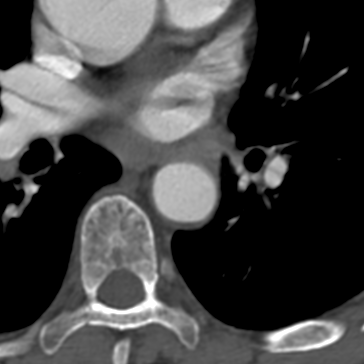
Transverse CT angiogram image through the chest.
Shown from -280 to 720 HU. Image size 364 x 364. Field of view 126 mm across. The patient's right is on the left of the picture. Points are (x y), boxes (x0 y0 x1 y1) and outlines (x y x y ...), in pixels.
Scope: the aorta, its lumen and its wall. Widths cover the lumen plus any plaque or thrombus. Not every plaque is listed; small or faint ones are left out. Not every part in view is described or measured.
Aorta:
Descending aorta (153 164 214 220): no aneurysm, dissection or stenosis, diameter about 21 mm.
Summary:
No aneurysm, dissection or stenosis here.